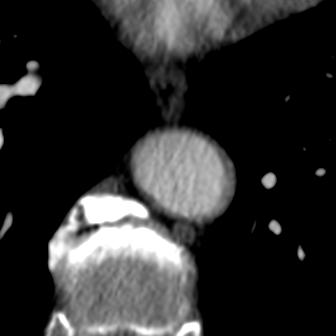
Axial CT angiography image of the chest.
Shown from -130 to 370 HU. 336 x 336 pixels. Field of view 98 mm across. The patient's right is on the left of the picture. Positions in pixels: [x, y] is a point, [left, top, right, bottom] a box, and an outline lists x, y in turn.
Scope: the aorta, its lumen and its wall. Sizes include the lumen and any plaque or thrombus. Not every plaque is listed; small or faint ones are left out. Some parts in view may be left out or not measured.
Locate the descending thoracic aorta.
[140, 139, 234, 218].
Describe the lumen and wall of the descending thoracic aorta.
Contrast-filled lumen: outline [191, 140, 203, 141, 204, 151, 213, 151, 222, 176, 215, 204, 208, 211, 195, 213, 189, 209, 184, 215, 167, 207, 150, 186, 145, 186, 143, 164, 154, 151, 162, 152, 166, 164, 178, 143, 183, 143, 185, 150], near 210 HU. Non-calcified wall material: [227, 181], on the left side.
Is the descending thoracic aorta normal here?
No aneurysm, dissection or stenosis.
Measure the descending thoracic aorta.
Short axis about 23 mm (oblique cut).